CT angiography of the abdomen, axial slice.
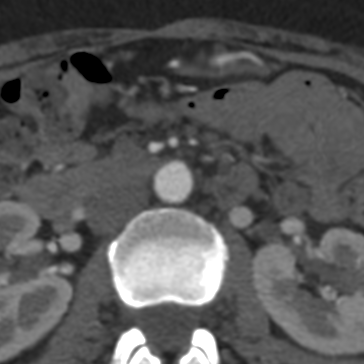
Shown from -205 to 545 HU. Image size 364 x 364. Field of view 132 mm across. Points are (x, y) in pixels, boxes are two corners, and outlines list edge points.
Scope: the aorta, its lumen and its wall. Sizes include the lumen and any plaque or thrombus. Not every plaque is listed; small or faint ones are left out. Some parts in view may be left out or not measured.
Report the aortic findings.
Abdominal aorta: (156, 162)-(190, 200)
- finding: unremarkable
- size: measuring 14 by 13 mm
- patent lumen: about 300 HU